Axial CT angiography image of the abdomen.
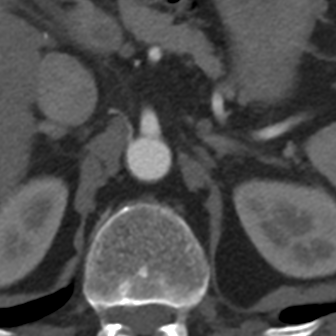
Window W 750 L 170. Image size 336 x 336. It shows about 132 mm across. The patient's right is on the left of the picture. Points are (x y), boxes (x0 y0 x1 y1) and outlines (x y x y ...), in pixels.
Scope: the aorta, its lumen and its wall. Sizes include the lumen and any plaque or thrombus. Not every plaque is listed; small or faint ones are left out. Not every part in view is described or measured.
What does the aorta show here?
Abdominal aorta: outline (145 138 152 138 168 151 166 170 157 177 140 177 129 166 129 149)
- finding: not aneurysmal, dissected or narrowed
- size: 16 x 15 mm